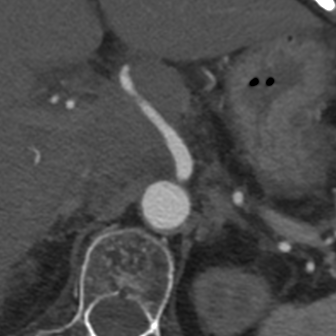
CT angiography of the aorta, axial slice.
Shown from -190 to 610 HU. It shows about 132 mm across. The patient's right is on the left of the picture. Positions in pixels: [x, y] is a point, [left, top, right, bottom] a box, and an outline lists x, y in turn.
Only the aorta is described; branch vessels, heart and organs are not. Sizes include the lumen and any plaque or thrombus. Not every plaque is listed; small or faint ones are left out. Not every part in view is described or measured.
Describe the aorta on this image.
Aorta outline [156, 183, 177, 183, 188, 199, 186, 222, 175, 233, 161, 231, 144, 214, 142, 200, 146, 191]: single lumen, without aneurysm or stenosis, measuring 21 by 18 mm. Patent lumen: about 340 HU.